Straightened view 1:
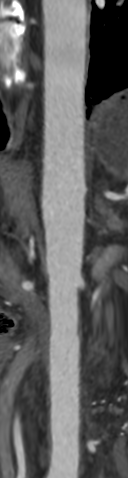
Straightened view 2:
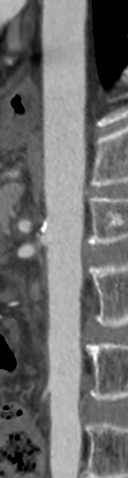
Straightened (curved planar) CT angiogram reformats of the aorta in two planes at right angles.
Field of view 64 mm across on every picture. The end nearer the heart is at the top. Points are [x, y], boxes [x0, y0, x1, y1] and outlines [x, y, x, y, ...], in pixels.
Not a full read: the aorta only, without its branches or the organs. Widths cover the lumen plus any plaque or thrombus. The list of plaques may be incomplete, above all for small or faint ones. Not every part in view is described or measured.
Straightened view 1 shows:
Aorta from the descending thoracic part to the abdominal part outline [44, 0, 83, 0, 85, 12, 81, 153, 82, 179, 87, 187, 82, 196, 81, 284, 75, 289, 78, 363, 76, 477, 48, 477, 53, 451, 53, 402, 51, 279, 43, 213, 47, 99]: not aneurysmal, dissected or narrowed, up to about 20 mm wide on this picture.
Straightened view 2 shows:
Aorta from the descending thoracic part to the abdominal part outline [45, 0, 84, 0, 81, 32, 84, 164, 80, 199, 81, 279, 77, 300, 80, 369, 76, 401, 80, 446, 75, 477, 54, 477, 51, 465, 51, 302, 49, 249, 43, 229, 48, 215, 45, 190, 46, 59, 43, 50]: not aneurysmal, dissected or narrowed, up to about 20 mm wide on this picture. Calcified plaque: [43, 229].
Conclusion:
No aneurysm, dissection or stenosis here. Atherosclerosis, with calcified plaque.